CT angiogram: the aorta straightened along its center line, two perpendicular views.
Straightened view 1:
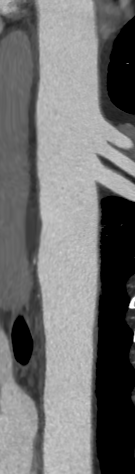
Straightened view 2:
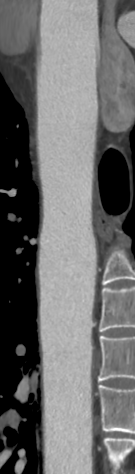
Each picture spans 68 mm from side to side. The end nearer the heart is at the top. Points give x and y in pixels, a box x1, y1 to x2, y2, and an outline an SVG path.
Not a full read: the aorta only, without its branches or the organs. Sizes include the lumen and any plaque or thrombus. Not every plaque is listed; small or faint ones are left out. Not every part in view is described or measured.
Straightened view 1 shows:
Aorta from the ascending part to the descending thoracic part x1=35 y1=0 x2=107 y2=473: no aneurysm, dissection or stenosis, greatest width here about 33 mm. Non-calcified plaque or thrombus: (x=43, y=363).
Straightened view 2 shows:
Aorta from the ascending part to the descending thoracic part x1=37 y1=0 x2=100 y2=473: not aneurysmal, dissected or narrowed, up to about 30 mm wide on this picture.
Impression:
No aneurysm, dissection or stenosis here. Atherosclerosis, with non-calcified plaque or thrombus.